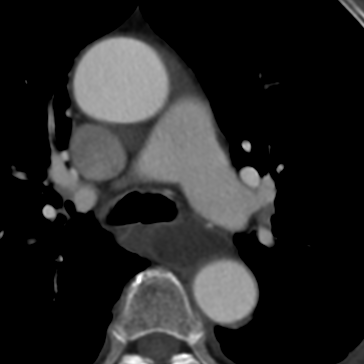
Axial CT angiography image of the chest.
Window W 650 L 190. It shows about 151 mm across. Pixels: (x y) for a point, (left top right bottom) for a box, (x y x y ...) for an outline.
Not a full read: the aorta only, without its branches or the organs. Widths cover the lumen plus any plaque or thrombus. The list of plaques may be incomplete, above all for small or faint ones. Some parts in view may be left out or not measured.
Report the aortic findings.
Ascending aorta (75 39 167 122): borderline calibre; not dissected or narrowed, 39 x 35 mm.
Descending aorta (194 261 254 325): single lumen, without aneurysm or stenosis, measuring 28 by 24 mm. Contrast-filled lumen: about 270 HU. Non-calcified wall material: outline (252 308 254 313 244 323 230 325 231 321 242 318), on the left posterior side, about 60 HU.